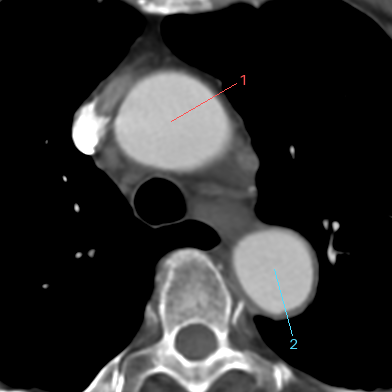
CT angiogram of the chest, axial slice.
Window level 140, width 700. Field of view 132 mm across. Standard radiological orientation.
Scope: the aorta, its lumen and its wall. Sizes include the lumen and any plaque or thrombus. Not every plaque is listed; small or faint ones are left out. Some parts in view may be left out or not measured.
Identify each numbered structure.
1. Lumen of the ascending aorta.
2. Lumen of the descending aorta.
No aneurysm, dissection or stenosis here.